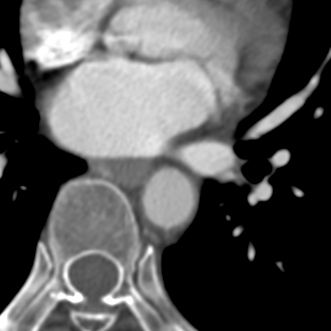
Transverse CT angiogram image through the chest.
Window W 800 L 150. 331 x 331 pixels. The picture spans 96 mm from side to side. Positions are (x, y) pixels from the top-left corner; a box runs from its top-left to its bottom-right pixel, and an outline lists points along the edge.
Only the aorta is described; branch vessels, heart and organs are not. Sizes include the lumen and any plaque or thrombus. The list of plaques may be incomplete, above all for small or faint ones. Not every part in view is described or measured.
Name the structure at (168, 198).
Contrast-filled lumen of the descending thoracic aorta.
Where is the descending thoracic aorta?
(143, 168)-(193, 226).
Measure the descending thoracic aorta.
Measuring 17 by 15 mm.
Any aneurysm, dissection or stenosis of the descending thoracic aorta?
Unremarkable.
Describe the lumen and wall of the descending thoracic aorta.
Contrast-filled lumen: about 290 HU.